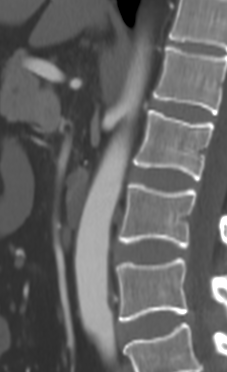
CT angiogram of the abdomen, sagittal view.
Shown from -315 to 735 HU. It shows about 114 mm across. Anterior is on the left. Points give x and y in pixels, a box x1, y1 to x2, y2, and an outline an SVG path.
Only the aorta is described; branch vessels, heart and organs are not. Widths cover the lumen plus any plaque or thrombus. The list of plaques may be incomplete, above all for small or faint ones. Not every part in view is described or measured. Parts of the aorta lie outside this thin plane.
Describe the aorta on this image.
Aorta from the diaphragm to the abdominal part: outline M137 58L143 59L144 68L139 98L130 117H120L121 100Z
- finding: not aneurysmal, dissected or narrowed
- size: only partly in this plane
Abdominal aorta: outline M118 135L126 137V157L120 191L110 218L106 253V276L108 278L106 281L112 283L114 305L109 308L112 313L113 337H94L83 324L79 304L75 269L77 237L83 208L93 182L110 145Z
- finding: not aneurysmal, dissected or narrowed
- size: greatest width here about 16 mm
- non-calcified plaque or thrombus: (x=110, y=299), near 60 HU